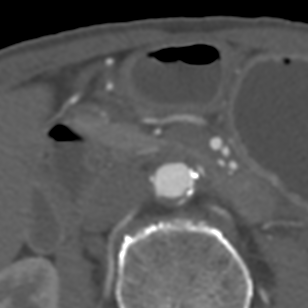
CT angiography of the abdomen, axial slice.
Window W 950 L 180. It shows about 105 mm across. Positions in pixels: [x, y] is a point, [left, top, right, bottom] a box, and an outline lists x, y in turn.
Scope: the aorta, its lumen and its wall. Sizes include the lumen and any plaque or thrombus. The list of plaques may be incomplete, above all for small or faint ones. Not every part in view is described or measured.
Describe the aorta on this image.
Abdominal aorta: [155, 163, 196, 199]
- finding: not aneurysmal, dissected or narrowed
- size: measuring 15 by 12 mm
- lumen: outline [169, 163, 186, 166, 186, 189, 180, 195, 161, 195, 155, 189, 155, 173]
- calcified plaque: [194, 175], on the left side